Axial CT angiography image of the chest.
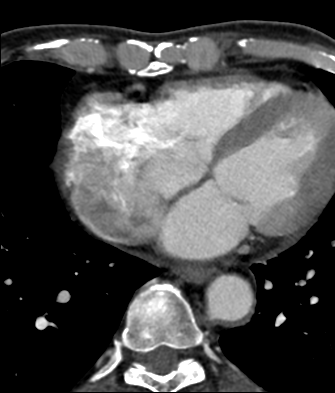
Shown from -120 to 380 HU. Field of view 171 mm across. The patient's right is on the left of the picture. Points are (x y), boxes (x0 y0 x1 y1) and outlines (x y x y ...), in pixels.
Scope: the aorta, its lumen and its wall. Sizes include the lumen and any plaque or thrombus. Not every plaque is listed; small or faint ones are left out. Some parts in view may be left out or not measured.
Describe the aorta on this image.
Descending aorta outline (228 274 244 278 251 285 256 299 252 314 242 323 235 325 217 321 211 315 207 304 207 295 211 284 217 278): single lumen, without aneurysm or stenosis, diameter about 26 mm. Contrast-filled lumen: outline (222 276 227 278 233 276 241 280 248 288 251 304 247 312 236 319 231 316 229 319 223 319 214 316 211 312 208 295 214 288 213 285). Non-calcified plaque or thrombus: (245 317), along the left posterior wall.